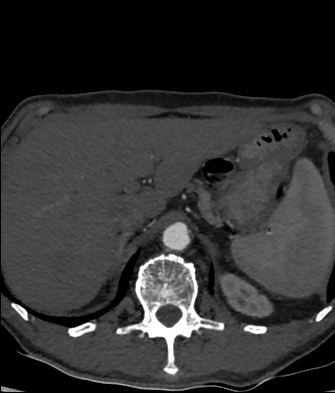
Transverse CT angiography image through the aorta.
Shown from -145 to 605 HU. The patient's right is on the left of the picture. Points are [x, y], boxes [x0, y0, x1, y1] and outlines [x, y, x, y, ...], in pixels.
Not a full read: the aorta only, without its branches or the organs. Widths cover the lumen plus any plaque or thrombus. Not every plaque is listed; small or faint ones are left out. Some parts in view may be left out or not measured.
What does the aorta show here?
Aorta: outline [178, 223, 185, 225, 188, 242, 182, 248, 172, 248, 165, 244, 164, 234, 168, 228]
- finding: single lumen, without aneurysm or stenosis